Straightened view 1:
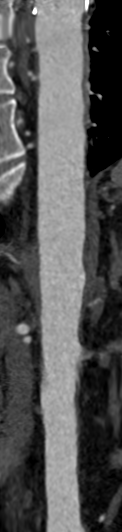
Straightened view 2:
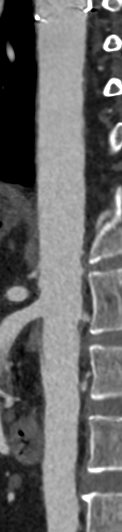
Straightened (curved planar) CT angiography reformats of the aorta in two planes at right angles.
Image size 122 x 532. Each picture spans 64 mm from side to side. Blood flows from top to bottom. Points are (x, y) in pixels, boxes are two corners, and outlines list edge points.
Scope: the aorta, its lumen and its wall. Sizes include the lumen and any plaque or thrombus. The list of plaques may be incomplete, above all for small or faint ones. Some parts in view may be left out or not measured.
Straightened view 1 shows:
Aorta from the descending thoracic part to the abdominal part outline (34, 0) (86, 0) (83, 8) (90, 11) (80, 84) (85, 226) (81, 296) (86, 296) (79, 308) (83, 312) (79, 329) (83, 339) (78, 342) (80, 409) (75, 426) (75, 474) (83, 531) (47, 531) (38, 233) (40, 58) (33, 50) (37, 43): no aneurysm, dissection or stenosis, greatest width here about 28 mm. Non-calcified wall material: (77, 403); (78, 383); (84, 30).
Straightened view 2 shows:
Aorta from the descending thoracic part to the abdominal part outline (36, 0) (88, 1) (80, 73) (84, 232) (79, 262) (83, 271) (80, 282) (85, 283) (80, 296) (85, 319) (78, 333) (76, 373) (75, 531) (49, 531) (42, 466) (46, 440) (45, 422) (41, 421) (44, 320) (38, 300) (40, 59) (36, 56): not aneurysmal, dissected or narrowed, up to about 25 mm wide on this picture.
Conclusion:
No aneurysm, dissection or stenosis here. Atherosclerosis, with non-calcified plaque or thrombus.